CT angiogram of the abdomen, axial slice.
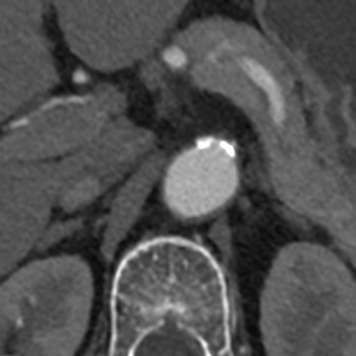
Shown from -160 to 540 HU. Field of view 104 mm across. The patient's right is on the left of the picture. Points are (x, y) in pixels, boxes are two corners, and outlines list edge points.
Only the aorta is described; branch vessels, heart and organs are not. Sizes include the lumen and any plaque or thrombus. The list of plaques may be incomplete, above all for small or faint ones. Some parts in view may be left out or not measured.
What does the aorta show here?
Abdominal aorta (164, 139)-(237, 223): single lumen, without aneurysm or stenosis, about 23 mm across. Non-calcified plaque or thrombus: (212, 216), on the posterior side. Calcified plaque: (201, 145), on the anterior side; (229, 149), along the left anterior wall.